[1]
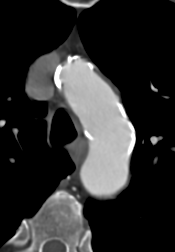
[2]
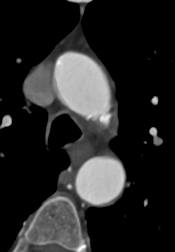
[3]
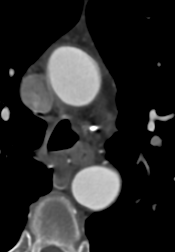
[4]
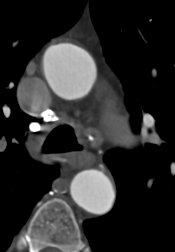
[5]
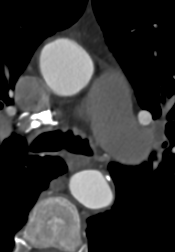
Consecutive axial CT angiogram images running from head to feet.
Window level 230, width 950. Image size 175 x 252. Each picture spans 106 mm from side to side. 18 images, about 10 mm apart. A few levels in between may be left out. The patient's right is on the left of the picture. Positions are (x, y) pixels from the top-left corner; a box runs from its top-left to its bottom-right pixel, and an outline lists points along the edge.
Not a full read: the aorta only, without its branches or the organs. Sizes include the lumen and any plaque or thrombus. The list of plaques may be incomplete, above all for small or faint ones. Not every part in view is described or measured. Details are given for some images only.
Image 1. Aortic arch outline (65, 56) (79, 56) (95, 65) (96, 73) (118, 94) (133, 131) (127, 182) (111, 196) (93, 195) (81, 182) (80, 168) (88, 153) (87, 138) (82, 133) (79, 118) (65, 97) (50, 82) (51, 69): single lumen, without aneurysm or stenosis, cut lengthwise, about 28 mm wide. Wall calcification: (56, 77); (87, 134); (122, 111).
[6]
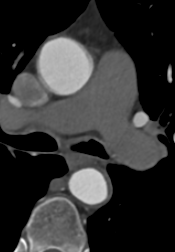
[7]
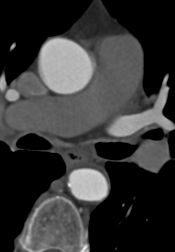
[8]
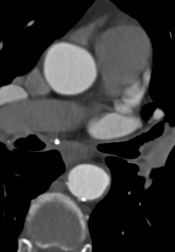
Image 7. Proximal ascending aorta outline (56, 37) (72, 40) (83, 48) (95, 61) (95, 70) (87, 84) (72, 94) (60, 94) (47, 88) (38, 72) (40, 49) (47, 40): borderline in width, below aneurysm size; no dissection or stenosis, measuring 36 by 33 mm. Descending aorta outline (78, 169) (93, 169) (101, 173) (108, 184) (107, 195) (100, 201) (87, 201) (80, 200) (72, 194) (68, 186) (68, 175) (73, 170): single lumen, without aneurysm or stenosis, about 20 mm wide, cut at a slant. Wall calcification: (70, 184), along the right wall.
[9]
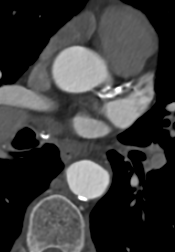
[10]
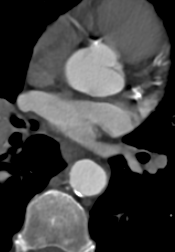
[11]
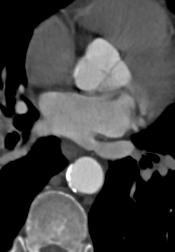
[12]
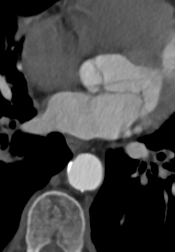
Image 11. Descending aorta outline (83, 156) (89, 156) (94, 159) (100, 165) (103, 173) (102, 183) (98, 190) (93, 193) (77, 193) (68, 186) (65, 179) (67, 166): single lumen, without aneurysm or stenosis, about 23 mm across. Wall calcification: (68, 177), along the right wall.
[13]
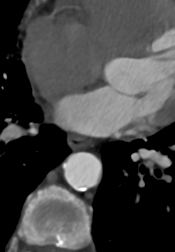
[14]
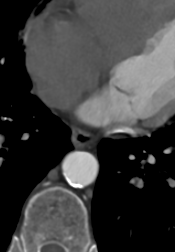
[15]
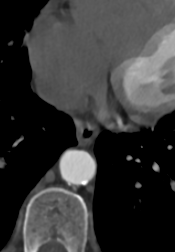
Image 15. Descending aorta outline (67, 150) (83, 150) (94, 159) (95, 173) (86, 184) (78, 186) (68, 185) (61, 175) (59, 161): no aneurysm, dissection or stenosis, about 23 mm across.
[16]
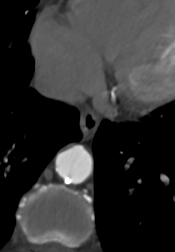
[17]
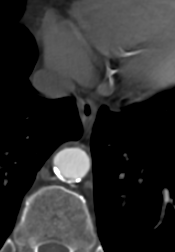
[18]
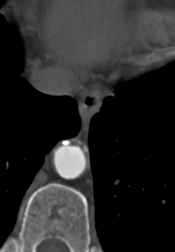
Image 18. Aorta outline (62, 141) (78, 142) (87, 154) (88, 165) (79, 175) (72, 179) (65, 179) (55, 168) (54, 151): not aneurysmal, dissected or narrowed, diameter about 22 mm. Wall calcification: (65, 142), on the anterior side.
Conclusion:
Borderline calibre of the ascending aorta, seen from images 3 to 7. No dissection or stenosis on these images. Calcified and non-calcified wall material.